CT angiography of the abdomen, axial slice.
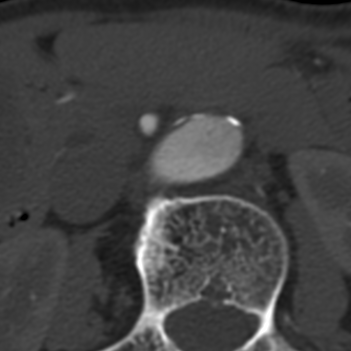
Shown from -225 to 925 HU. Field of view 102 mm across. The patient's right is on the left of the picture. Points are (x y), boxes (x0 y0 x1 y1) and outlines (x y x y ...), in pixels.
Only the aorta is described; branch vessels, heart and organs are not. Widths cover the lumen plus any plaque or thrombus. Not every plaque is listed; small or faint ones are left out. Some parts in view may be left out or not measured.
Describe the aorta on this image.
Abdominal aorta outline (192 112 229 116 241 126 237 160 226 171 204 180 155 180 150 175 152 152 171 131 171 121): no aneurysm, dissection or stenosis, short axis about 20 mm (oblique cut). Patent lumen: about 350 HU. Calcified plaque: (234 122), along the left anterior wall.